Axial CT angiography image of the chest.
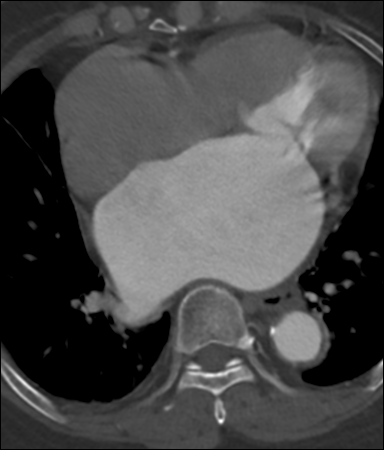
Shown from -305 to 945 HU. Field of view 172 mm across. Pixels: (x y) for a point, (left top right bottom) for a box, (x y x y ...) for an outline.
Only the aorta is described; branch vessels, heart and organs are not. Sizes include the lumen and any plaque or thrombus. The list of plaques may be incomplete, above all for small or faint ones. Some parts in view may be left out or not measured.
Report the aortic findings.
Descending aorta (273 312 323 362): single lumen, without aneurysm or stenosis, 24 x 21 mm. Patent lumen: near 470 HU. Calcified plaque: (273 330), on the right side.